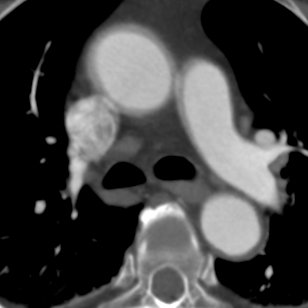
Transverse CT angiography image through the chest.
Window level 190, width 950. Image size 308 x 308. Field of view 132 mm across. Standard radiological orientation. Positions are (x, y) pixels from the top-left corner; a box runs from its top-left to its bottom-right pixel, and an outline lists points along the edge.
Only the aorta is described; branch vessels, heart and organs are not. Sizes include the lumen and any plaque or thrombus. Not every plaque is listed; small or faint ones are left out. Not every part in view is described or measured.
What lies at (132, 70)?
Patent lumen of the ascending aorta.
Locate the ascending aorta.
(91, 28)-(171, 111).
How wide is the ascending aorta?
About 32 mm wide, cut at a slant.
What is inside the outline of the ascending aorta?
Patent lumen: about 410 HU.
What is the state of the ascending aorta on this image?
No aneurysm, dissection or stenosis.
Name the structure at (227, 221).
Patent lumen of the descending thoracic aorta.
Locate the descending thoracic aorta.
(201, 195)-(259, 255).
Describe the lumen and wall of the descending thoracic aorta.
Patent lumen: about 420 HU.
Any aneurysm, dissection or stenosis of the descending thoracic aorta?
Not aneurysmal, dissected or narrowed.
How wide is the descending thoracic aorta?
Measuring 28 by 24 mm.